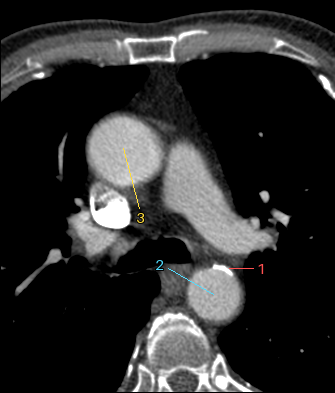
Transverse CT angiography image through the chest.
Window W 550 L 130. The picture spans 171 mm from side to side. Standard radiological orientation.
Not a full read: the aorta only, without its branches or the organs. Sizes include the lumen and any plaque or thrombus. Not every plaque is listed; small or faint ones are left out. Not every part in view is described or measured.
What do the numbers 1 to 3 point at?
1. Calcified plaque in the descending aorta.
2. Contrast-filled lumen of the descending aorta.
3. Contrast-filled lumen of the ascending aorta.
Borderline calibre of the ascending aorta. Atherosclerosis, with aortic wall calcification.